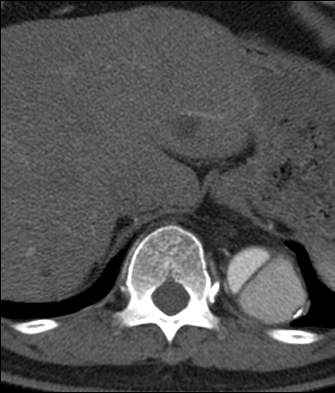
Axial CT angiogram image of the aorta.
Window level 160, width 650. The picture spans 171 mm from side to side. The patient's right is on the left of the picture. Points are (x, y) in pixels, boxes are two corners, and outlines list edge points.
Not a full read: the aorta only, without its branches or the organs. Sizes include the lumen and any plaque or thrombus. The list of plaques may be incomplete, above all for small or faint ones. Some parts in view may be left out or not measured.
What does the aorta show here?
[{"segment": "aorta", "location": "(225, 244)-(307, 324)", "finding": "dissected and aneurysmal", "size": "measuring 46 by 37 mm", "true lumen": "outline (249, 248) (262, 248) (268, 252) (269, 257) (264, 264) (255, 267) (256, 270) (238, 292) (233, 292) (227, 279) (229, 264) (238, 253), on the right anterior side, near 290 HU", "false lumen": "outline (279, 258) (291, 265) (305, 297) (303, 304) (295, 307) (294, 311) (289, 314) (289, 319) (277, 322) (271, 320) (266, 323) (264, 318) (261, 320) (256, 316) (249, 315) (241, 307) (240, 295) (252, 280) (254, 284) (257, 283) (258, 280) (255, 277) (261, 274) (260, 271), on the left posterior side, about 200 HU", "non-calcified plaque or thrombus": "(235, 297), on the right side; outline (262, 244) (276, 246) (283, 250) (299, 270) (304, 284) (301, 285) (292, 265) (284, 258) (273, 258) (267, 263) (270, 254) (261, 247), along the left anterior wall", "wall calcification": "(299, 312), along the left posterior wall"}]